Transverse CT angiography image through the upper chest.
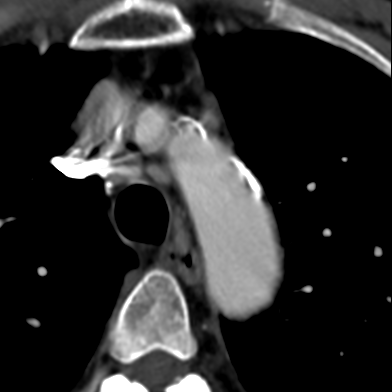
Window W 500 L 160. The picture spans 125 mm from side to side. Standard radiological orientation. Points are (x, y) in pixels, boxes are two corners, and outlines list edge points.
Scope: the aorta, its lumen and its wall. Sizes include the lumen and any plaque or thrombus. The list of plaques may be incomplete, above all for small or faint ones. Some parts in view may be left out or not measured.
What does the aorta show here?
Aortic arch outline (189, 125) (198, 125) (242, 161) (255, 178) (276, 222) (282, 268) (271, 277) (267, 298) (243, 311) (227, 311) (211, 291) (197, 222) (176, 174) (174, 148): not aneurysmal, dissected or narrowed, cut lengthwise, about 24 mm wide. Contrast-filled lumen: about 240 HU. Calcified plaque: (239, 164); (253, 183).